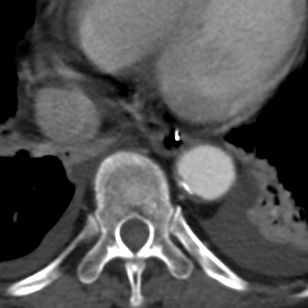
CT angiography of the aorta, axial slice.
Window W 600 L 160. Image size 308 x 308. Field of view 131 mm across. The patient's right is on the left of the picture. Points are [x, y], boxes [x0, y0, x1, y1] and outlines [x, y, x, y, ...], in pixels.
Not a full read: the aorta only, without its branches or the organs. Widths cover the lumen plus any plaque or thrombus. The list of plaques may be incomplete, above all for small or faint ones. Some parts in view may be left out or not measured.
FINDINGS
Aorta [176, 146, 234, 202]: single lumen, without aneurysm or stenosis, diameter about 25 mm. Contrast-filled lumen: near 290 HU. Non-calcified plaque or thrombus: [197, 199], on the posterior side, near 50 HU. Calcified plaque: [186, 187], on the right posterior side.
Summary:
No aneurysm, dissection or stenosis here. Calcified and non-calcified wall material.